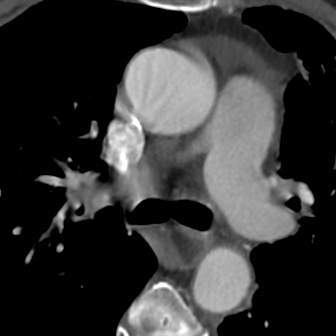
Axial CT angiography image of the chest.
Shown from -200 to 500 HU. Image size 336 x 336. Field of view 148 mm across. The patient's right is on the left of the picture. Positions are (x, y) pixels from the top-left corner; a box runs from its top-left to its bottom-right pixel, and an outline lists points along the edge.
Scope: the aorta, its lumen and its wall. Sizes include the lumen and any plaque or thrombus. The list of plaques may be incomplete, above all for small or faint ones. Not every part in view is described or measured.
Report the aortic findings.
Ascending aorta: (125, 48)-(214, 133)
- finding: slightly wide (borderline), with no dissection or stenosis
- size: about 39 mm across
- lumen: near 290 HU
Descending thoracic aorta: (194, 248)-(248, 311)
- finding: single lumen, without aneurysm or stenosis
- size: 29 x 24 mm